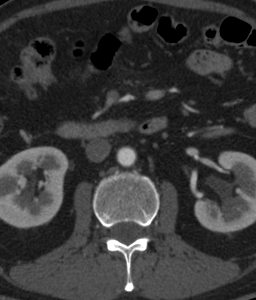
CT angiography of the abdomen, axial slice.
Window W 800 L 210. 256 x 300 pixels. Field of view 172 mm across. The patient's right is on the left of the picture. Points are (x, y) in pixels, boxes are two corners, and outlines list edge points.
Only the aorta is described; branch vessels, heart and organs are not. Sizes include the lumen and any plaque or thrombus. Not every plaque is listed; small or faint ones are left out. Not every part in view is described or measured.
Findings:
Abdominal aorta (118, 148)-(134, 165): unremarkable, measuring 12 by 11 mm.
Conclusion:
Normal aorta here.